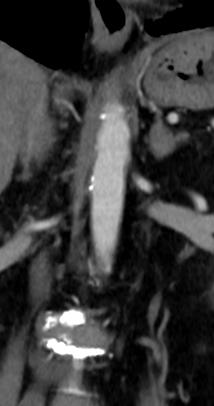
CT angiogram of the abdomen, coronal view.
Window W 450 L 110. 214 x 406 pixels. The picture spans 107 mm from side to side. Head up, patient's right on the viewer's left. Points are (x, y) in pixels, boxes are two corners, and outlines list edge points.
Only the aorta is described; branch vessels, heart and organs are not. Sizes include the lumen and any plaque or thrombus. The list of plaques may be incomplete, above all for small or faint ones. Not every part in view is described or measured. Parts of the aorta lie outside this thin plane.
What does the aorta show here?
[{"segment": "aorta from the diaphragm to the abdominal part", "location": "(88, 90)-(133, 263)", "finding": "single lumen, without aneurysm or stenosis", "size": "only partly in this plane", "lumen": "(108, 177)", "non-calcified plaque or thrombus": "outline (93, 238) (96, 241) (98, 254) (105, 259) (103, 263) (96, 263) (90, 255) (94, 247) (91, 245); outline (112, 246) (115, 248) (116, 255) (113, 260) (108, 261) (107, 251); outline (112, 90) (123, 92) (123, 95) (119, 97) (126, 102) (123, 106) (127, 110) (126, 118) (119, 117) (115, 107) (109, 109) (107, 105) (105, 108) (101, 106) (104, 99) (113, 97) (100, 93)", "wall calcification": "(91, 187)"}]